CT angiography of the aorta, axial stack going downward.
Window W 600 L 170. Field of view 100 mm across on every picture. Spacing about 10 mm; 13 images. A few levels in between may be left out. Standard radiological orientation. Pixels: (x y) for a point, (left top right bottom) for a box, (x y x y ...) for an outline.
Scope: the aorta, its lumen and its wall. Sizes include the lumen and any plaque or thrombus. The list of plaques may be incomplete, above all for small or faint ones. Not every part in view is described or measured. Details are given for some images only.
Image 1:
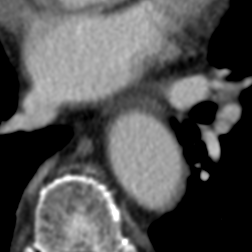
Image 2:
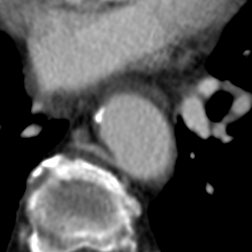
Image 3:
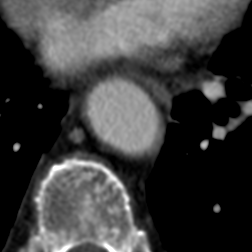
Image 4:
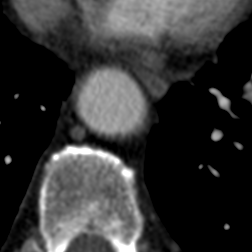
Image 1. Descending aorta (109 110 182 209): not aneurysmal, dissected or narrowed, short axis about 27 mm (oblique cut).
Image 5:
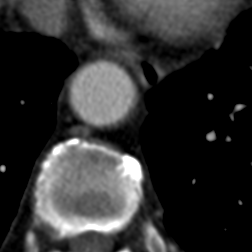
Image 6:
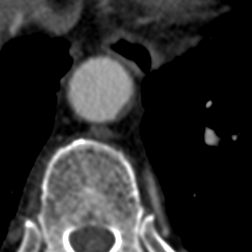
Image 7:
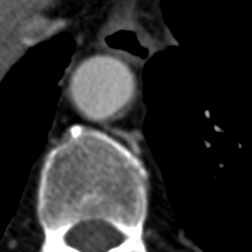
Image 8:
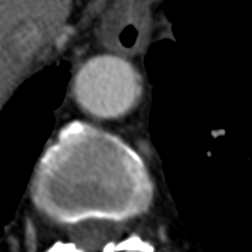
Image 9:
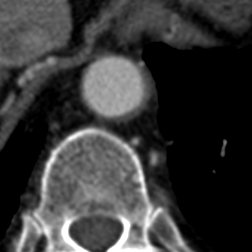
Image 9. Aorta (84 56 144 116): not aneurysmal, dissected or narrowed, about 24 mm across.
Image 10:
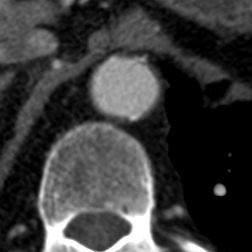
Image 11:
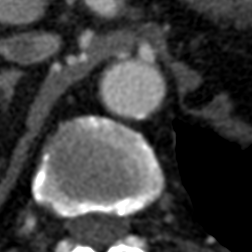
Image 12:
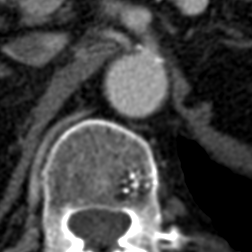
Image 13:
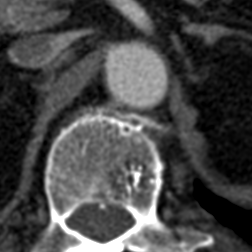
Image 13. Aorta (106 42 167 107): mild dilatation, 28 x 24 mm.
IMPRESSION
Mild dilatation of the aorta, seen on image 13. No dissection or stenosis on these images. Atherosclerosis, with aortic wall calcification.